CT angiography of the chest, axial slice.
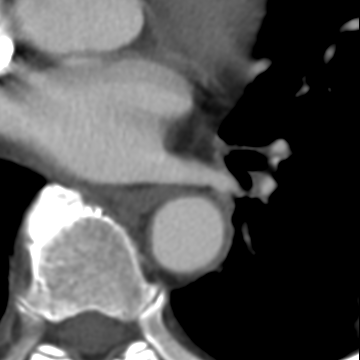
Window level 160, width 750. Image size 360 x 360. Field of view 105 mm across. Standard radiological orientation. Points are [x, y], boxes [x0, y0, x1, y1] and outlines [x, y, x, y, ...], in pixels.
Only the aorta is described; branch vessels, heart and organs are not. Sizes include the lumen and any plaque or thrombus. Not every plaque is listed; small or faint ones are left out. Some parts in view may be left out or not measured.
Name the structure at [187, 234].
Patent lumen of the descending aorta.
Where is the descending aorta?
[153, 195, 230, 270].
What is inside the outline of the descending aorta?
Patent lumen: near 290 HU. Non-calcified plaque or thrombus: outline [213, 199, 230, 218, 230, 247, 216, 265, 201, 270, 200, 266, 222, 242, 222, 221, 210, 204], along the left wall.
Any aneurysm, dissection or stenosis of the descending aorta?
No aneurysm, dissection or stenosis.
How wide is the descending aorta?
24 x 22 mm.